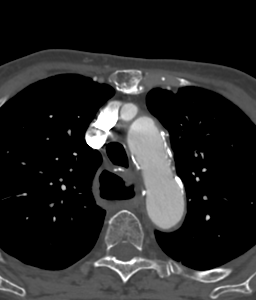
Transverse CT angiogram image through the upper chest.
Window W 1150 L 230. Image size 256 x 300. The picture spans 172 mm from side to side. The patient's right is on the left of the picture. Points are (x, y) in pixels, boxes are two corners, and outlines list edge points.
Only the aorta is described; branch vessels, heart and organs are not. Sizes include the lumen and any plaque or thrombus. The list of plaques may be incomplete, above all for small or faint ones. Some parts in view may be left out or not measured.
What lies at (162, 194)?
Lumen of the aortic arch.
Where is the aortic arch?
(128, 119)-(183, 227).
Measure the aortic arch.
Seen along its length, about 25 mm in width.
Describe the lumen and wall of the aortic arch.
Lumen: about 420 HU. Calcified plaque: (133, 159); (144, 192); (169, 152); (179, 181).
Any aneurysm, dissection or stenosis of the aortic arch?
Single lumen, without aneurysm or stenosis.